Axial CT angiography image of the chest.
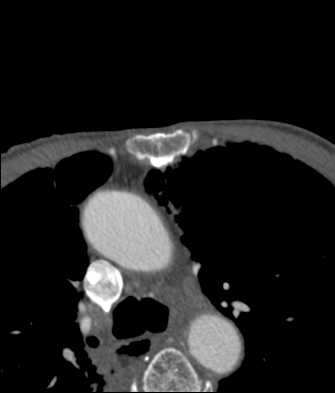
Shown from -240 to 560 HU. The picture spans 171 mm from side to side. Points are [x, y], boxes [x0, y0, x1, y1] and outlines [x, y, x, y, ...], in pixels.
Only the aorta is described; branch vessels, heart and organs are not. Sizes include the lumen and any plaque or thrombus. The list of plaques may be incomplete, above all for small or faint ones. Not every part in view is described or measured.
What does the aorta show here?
Ascending aorta: outline [104, 191, 133, 194, 146, 202, 155, 212, 169, 241, 168, 261, 161, 268, 150, 270, 126, 268, 105, 256, 89, 240, 84, 228, 85, 207, 97, 193]
- finding: no dissection or stenosis seen; the true width is hard to judge on this cut
- size: short axis about 34 mm (oblique cut)
Descending thoracic aorta: outline [203, 316, 215, 316, 226, 321, 236, 334, 239, 351, 235, 363, 226, 371, 215, 371, 205, 366, 190, 353, 191, 324]
- finding: not aneurysmal, dissected or narrowed
- size: short axis about 24 mm (oblique cut)
- lumen: about 310 HU